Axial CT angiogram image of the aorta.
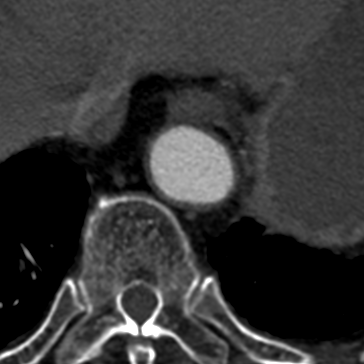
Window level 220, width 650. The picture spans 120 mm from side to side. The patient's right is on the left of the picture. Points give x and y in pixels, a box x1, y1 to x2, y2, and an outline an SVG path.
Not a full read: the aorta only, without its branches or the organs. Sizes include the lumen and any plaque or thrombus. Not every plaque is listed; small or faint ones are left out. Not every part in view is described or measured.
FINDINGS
Aorta x1=152 y1=131 x2=230 y2=200: single lumen, without aneurysm or stenosis, measuring 28 by 22 mm.
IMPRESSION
No aneurysm, dissection or stenosis here.